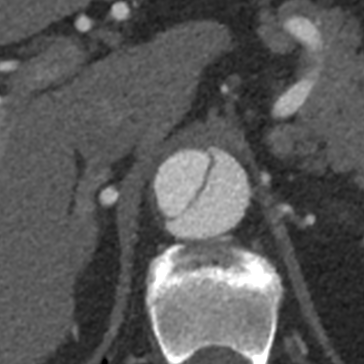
Axial CT angiogram image of the aorta.
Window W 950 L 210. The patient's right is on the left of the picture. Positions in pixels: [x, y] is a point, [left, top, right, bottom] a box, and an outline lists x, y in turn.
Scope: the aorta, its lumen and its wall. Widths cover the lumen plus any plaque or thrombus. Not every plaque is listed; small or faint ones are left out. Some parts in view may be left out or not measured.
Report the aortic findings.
[{"segment": "aorta", "location": "[152, 146, 250, 240]", "finding": "dissected, with a true and a false lumen", "true lumen": "outline [211, 146, 215, 154, 209, 156, 204, 182, 197, 189, 189, 187, 195, 192, 190, 203, 167, 217, 153, 187, 159, 165, 164, 160, 173, 163, 180, 149, 197, 149, 201, 158], on the right anterior side", "false lumen": "outline [217, 149, 228, 153, 247, 176, 250, 196, 243, 216, 216, 239, 175, 237, 166, 228, 166, 221, 181, 213, 205, 186], along the left posterior wall, near 380 HU"}]